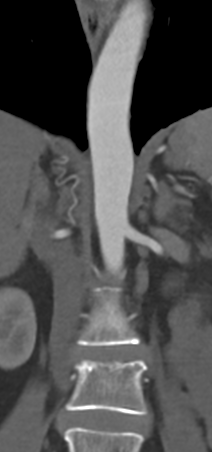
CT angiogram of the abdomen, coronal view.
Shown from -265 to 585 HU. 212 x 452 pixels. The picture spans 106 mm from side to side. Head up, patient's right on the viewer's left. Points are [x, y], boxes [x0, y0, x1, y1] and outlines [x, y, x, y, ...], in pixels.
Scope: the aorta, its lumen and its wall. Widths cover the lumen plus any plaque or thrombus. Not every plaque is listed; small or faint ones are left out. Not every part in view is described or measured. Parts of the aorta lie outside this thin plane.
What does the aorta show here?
Aorta from the descending thoracic part to the abdominal part outline [128, 3, 141, 3, 143, 13, 142, 31, 135, 56, 126, 113, 127, 136, 131, 150, 131, 175, 125, 210, 126, 222, 130, 229, 122, 237, 121, 264, 117, 268, 111, 268, 104, 255, 96, 217, 95, 176, 88, 127, 89, 93, 100, 55]: not aneurysmal, dissected or narrowed, up to about 20 mm wide on this picture.